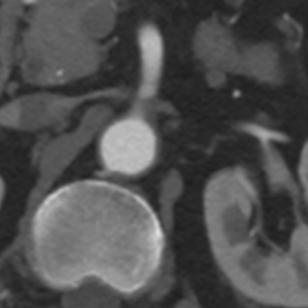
Axial CT angiography image of the abdomen.
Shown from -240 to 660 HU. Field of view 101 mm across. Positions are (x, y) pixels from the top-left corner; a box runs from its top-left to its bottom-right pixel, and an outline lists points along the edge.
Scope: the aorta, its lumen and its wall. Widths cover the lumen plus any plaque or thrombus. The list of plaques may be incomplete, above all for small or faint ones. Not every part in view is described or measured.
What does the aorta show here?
Abdominal aorta outline (128, 119) (139, 119) (153, 135) (153, 156) (138, 172) (111, 170) (102, 157) (104, 135): single lumen, without aneurysm or stenosis, about 18 mm across.